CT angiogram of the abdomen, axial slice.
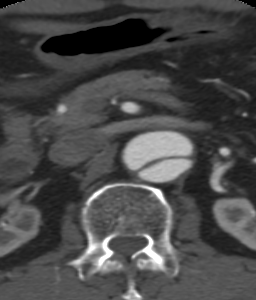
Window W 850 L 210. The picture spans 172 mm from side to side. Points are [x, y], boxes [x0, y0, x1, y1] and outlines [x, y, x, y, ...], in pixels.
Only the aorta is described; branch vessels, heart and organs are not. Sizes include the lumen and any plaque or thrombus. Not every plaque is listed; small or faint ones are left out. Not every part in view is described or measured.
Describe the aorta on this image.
[{"segment": "abdominal aorta", "location": "outline [159, 131, 175, 132, 189, 141, 191, 144, 191, 153, 189, 156, 190, 165, 172, 179, 166, 181, 150, 181, 141, 178, 136, 170, 131, 169, 124, 161, 123, 155, 127, 145, 134, 138, 149, 132]", "finding": "dissection", "size": "measuring 46 by 34 mm", "true lumen": "[166, 170], on the left posterior side, near 400 HU", "false lumen": "outline [159, 131, 175, 132, 185, 137, 191, 144, 191, 153, 188, 155, 159, 157, 148, 160, 136, 168, 129, 167, 123, 159, 124, 150, 127, 145, 134, 138, 143, 134], on the anterior side, near 400 HU"}]